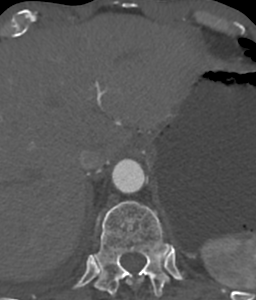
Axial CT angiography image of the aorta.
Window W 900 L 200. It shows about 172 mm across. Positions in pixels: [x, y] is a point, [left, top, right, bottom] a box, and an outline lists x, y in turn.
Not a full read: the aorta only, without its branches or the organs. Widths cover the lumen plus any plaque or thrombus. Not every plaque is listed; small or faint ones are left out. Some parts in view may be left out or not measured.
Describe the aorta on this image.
Aorta [113, 160, 143, 191]: not aneurysmal, dissected or narrowed, about 21 mm across. Lumen: about 340 HU.